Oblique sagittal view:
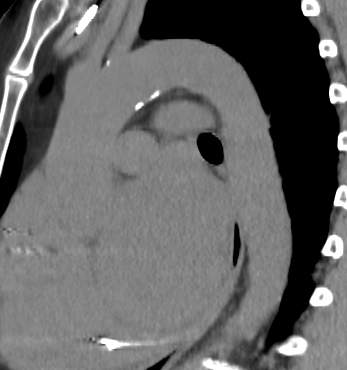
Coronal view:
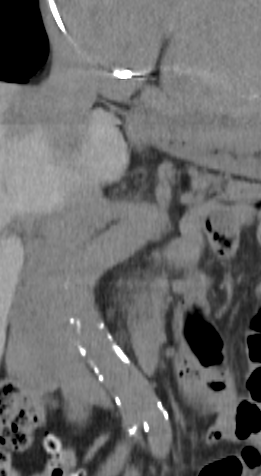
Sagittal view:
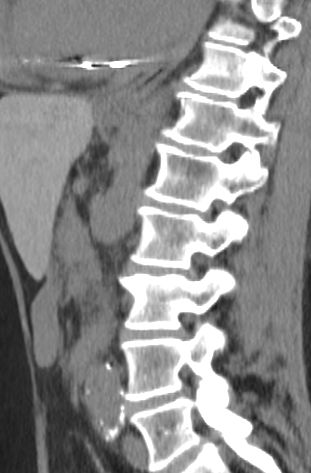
Oblique sagittal, coronal and sagittal CT reformats along the aorta.
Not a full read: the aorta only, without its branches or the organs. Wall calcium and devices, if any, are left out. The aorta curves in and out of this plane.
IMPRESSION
No intravenous contrast. Attenuation in the aorta is near 40 HU. No aortic aneurysm.